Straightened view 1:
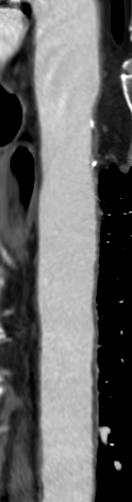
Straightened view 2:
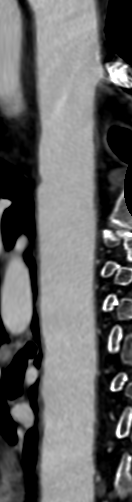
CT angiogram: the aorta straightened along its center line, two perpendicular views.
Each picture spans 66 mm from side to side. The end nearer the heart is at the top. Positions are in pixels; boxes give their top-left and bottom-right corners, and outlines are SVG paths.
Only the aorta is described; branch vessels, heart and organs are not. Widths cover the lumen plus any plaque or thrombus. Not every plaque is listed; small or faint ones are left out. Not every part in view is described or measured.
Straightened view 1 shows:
Aorta from the ascending part to the descending thoracic part x1=30 y1=0 x2=98 y2=501: wider than usual in the descending part, up to about 31 mm wide on this picture. Non-calcified plaque or thrombus: (x=39, y=356); (x=40, y=441); (x=94, y=376). Calcified plaque: (x=91, y=123).
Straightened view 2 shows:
Aorta from the ascending part to the descending thoracic part x1=29 y1=0 x2=102 y2=501: single lumen, without aneurysm or stenosis, greatest width here about 30 mm. Non-calcified plaque or thrombus: (x=39, y=459); (x=40, y=374).
IMPRESSION
Mild dilatation of the descending thoracic aorta. Atherosclerosis, with calcified and non-calcified wall material.